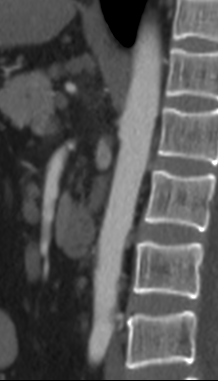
CT angiography of the abdomen, sagittal view.
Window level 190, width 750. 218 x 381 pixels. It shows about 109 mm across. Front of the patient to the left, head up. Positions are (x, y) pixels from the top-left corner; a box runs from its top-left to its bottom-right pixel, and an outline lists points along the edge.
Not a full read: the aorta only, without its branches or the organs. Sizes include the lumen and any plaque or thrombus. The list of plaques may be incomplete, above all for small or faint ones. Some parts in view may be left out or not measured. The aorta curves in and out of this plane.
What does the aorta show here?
Aorta from the diaphragm to the abdominal part outline (144, 38) (153, 38) (157, 49) (157, 109) (130, 224) (120, 252) (114, 304) (108, 317) (110, 337) (92, 340) (101, 232) (123, 144) (120, 121) (127, 107) (136, 59): normal, cut off-center by this plane.